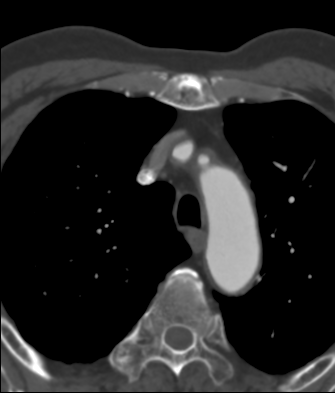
Transverse CT angiogram image through the upper chest.
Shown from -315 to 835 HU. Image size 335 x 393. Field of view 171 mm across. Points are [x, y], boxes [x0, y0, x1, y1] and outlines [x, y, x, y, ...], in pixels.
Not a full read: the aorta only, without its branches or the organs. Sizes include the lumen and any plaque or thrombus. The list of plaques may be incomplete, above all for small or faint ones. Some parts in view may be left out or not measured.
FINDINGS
Aortic arch [198, 155, 258, 292]: not aneurysmal, dissected or narrowed, cut lengthwise, about 27 mm wide. Contrast-filled lumen: about 500 HU.
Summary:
No aneurysm, dissection or stenosis here.